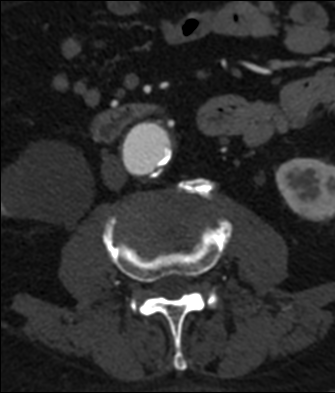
Axial CT angiogram image of the abdomen.
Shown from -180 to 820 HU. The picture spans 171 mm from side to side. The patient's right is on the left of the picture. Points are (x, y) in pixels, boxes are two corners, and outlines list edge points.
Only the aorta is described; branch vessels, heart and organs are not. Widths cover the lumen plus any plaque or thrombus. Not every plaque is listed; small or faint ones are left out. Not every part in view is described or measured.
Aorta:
Abdominal aorta outline (148, 123) (153, 123) (160, 128) (171, 145) (171, 157) (155, 177) (132, 173) (126, 168) (123, 161) (123, 143) (127, 136) (135, 127): aneurysmal dilatation, 28 x 25 mm. Calcified plaque: (164, 161), along the left posterior wall.
IMPRESSION
Aneurysm of the abdominal aorta. Calcified plaque.